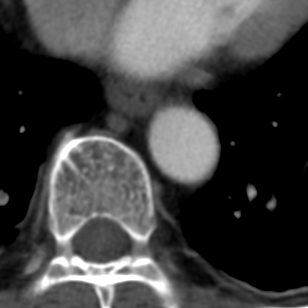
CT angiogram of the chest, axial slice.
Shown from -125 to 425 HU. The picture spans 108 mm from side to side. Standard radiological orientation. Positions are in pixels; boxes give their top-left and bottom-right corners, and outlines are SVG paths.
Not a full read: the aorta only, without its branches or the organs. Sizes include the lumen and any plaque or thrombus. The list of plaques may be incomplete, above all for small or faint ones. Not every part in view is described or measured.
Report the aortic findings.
Descending thoracic aorta x1=152 y1=109 x2=214 y2=179: not aneurysmal, dissected or narrowed, 26 x 21 mm.